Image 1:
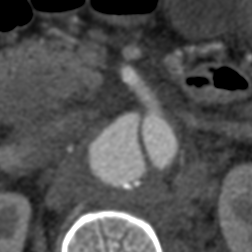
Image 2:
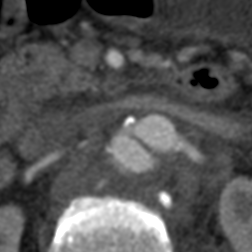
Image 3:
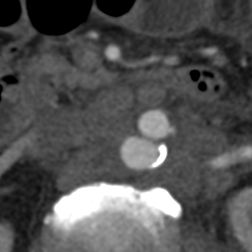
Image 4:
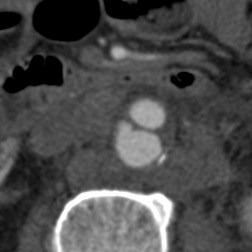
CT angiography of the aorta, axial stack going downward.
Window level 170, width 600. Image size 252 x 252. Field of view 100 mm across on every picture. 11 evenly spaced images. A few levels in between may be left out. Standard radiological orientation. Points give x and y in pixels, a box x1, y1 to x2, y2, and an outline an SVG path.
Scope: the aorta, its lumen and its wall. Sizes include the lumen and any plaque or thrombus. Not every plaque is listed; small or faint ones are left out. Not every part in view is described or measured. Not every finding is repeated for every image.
Image 3. Abdominal aorta outline M149 111H160L173 124L170 155L163 164L153 169L130 167L122 157L120 136L130 121Z: dissection, with two lumens, measuring 24 by 21 mm. True lumen: (x=153, y=124), on the anterior side. False lumen: (x=137, y=152), along the right posterior wall, about 250 HU. Non-calcified wall material: (x=132, y=129), along the right anterior wall; (x=167, y=139), on the left side. Calcified plaque: (x=163, y=154), on the left posterior side.
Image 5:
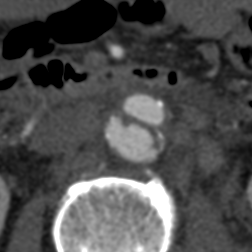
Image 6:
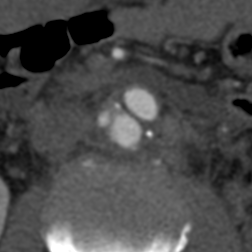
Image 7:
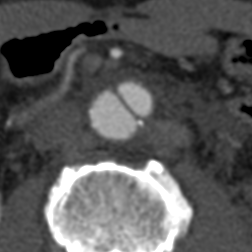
Image 7. Abdominal aorta outline M117 82L139 85L151 99L148 125L132 139L105 137L91 123L90 106L105 87Z: dissection, 25 x 23 mm. True lumen: (x=138, y=99), along the left anterior wall. False lumen: (x=111, y=118), along the right posterior wall, about 260 HU. Non-calcified wall material: (x=113, y=88), on the anterior side; (x=139, y=130), on the left posterior side.
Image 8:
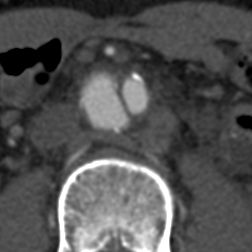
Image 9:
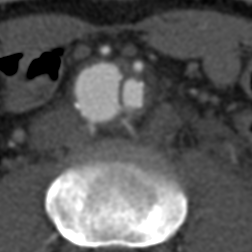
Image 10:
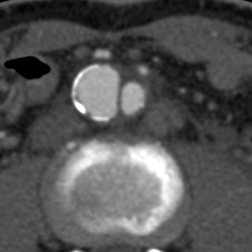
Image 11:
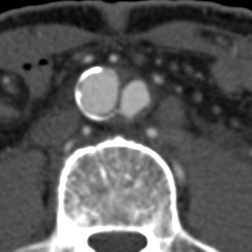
Image 9. Abdominal aorta outline M98 64L122 65L143 86L141 110L122 127H102L75 105L78 77L83 70Z: dissected, with a true and a false lumen, about 27 mm across. True lumen: (x=132, y=93), on the left side. False lumen: (x=98, y=91), along the right wall, about 260 HU. Non-calcified wall material: (x=123, y=118), along the left posterior wall; (x=125, y=73), on the left anterior side.
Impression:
Dissection of the aorta, seen from images 1 to 11, widest on image 1 (short axis about 29 mm). Aortic wall calcification.